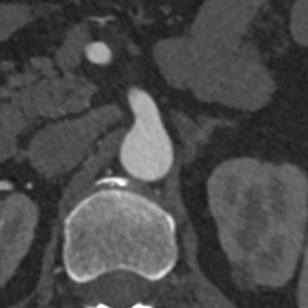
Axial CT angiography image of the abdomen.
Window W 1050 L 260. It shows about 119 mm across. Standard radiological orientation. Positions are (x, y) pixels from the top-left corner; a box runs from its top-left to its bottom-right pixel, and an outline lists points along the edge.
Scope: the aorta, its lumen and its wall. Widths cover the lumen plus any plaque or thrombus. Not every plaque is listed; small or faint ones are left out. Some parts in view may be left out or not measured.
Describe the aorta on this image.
Abdominal aorta outline (140, 113) (157, 115) (171, 143) (171, 166) (158, 179) (134, 177) (120, 159) (121, 144): single lumen, without aneurysm or stenosis, short axis about 20 mm (oblique cut). Contrast-filled lumen: near 450 HU.